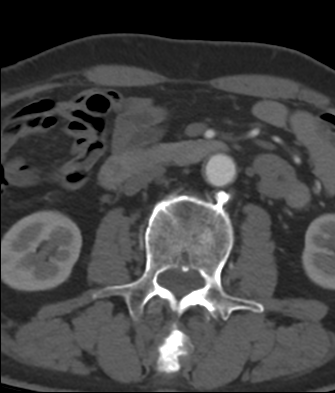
Axial CT angiography image of the abdomen.
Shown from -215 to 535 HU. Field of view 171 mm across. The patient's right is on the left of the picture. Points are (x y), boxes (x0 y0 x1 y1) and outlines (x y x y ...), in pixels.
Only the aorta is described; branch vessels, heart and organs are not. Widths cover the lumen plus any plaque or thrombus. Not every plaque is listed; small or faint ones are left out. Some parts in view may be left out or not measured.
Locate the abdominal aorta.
Outline (215 151 231 153 237 162 236 176 226 185 214 185 206 179 203 173 204 160).
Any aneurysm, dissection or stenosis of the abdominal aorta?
Single lumen, without aneurysm or stenosis.
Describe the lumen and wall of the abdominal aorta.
Lumen: outline (218 153 229 157 235 165 235 174 232 180 223 185 214 185 207 180 206 175 208 160).
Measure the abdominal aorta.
18 x 18 mm.